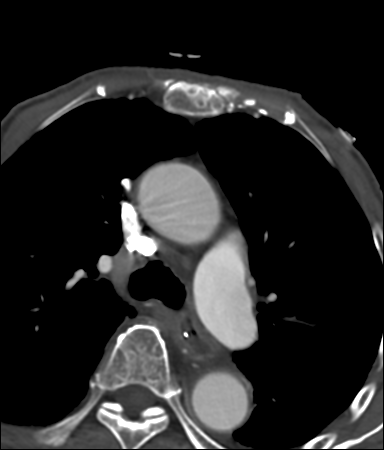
Transverse CT angiogram image through the chest.
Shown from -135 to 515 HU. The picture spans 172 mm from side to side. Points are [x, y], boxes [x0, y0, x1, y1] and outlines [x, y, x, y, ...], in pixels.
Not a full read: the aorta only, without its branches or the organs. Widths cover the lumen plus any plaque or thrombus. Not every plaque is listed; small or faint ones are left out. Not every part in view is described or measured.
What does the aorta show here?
Ascending aorta outline [162, 165, 190, 167, 209, 185, 216, 201, 216, 223, 204, 239, 183, 242, 168, 236, 140, 214, 140, 186, 143, 178]: single lumen, without aneurysm or stenosis, short axis about 31 mm (oblique cut). Lumen: about 270 HU.
Descending aorta outline [219, 365, 239, 369, 249, 379, 254, 393, 249, 413, 239, 423, 226, 429, 207, 425, 195, 413, 191, 400, 195, 380, 206, 369]: no aneurysm, dissection or stenosis, diameter about 28 mm. Lumen: [220, 401]. Non-calcified plaque or thrombus: outline [219, 365, 233, 366, 249, 379, 254, 393, 249, 412, 246, 412, 248, 401, 245, 389, 231, 375, 214, 372, 200, 378, 206, 369], on the left anterior side, about 80 HU.